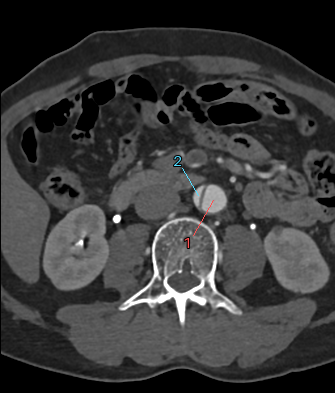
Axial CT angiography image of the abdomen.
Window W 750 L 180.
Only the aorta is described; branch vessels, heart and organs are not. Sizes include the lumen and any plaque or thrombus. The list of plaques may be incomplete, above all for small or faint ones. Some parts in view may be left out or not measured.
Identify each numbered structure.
1. False lumen of the abdominal aorta.
2. True lumen of the abdominal aorta.
Dissection of the abdominal aorta.